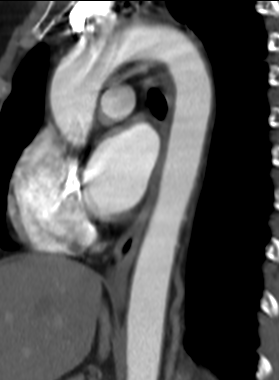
CT angiogram, oblique sagittal view along the aortic arch.
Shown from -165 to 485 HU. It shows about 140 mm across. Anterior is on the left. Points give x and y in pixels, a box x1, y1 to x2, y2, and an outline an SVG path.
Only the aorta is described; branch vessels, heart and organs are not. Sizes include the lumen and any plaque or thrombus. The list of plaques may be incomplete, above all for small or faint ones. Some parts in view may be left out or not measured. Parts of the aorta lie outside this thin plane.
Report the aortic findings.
Aorta from the ascending part to the diaphragm outline M138 21L139 27L185 35L210 83L203 148L170 268L155 379H127V313L136 260L158 198L175 83L159 59L122 61L97 90L85 136L63 134L51 104L56 70L83 30L132 28Z: single lumen, without aneurysm or stenosis, greatest width here about 23 mm.